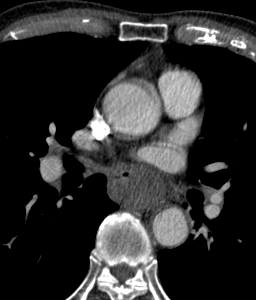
CT angiogram of the chest, axial slice.
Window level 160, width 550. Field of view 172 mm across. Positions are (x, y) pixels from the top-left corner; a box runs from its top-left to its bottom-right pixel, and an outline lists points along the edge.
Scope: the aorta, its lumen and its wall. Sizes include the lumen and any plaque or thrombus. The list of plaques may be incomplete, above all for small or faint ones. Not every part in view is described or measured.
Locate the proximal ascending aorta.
(104, 83)-(159, 135).
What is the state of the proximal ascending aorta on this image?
Slightly wide (borderline), with no dissection or stenosis.
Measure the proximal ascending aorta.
39 x 35 mm.
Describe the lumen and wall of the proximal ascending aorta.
Lumen: near 240 HU.
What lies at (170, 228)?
Lumen of the descending aorta.
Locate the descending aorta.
(153, 208)-(189, 244).
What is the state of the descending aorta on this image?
Single lumen, without aneurysm or stenosis.
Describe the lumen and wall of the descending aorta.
Lumen: near 240 HU.
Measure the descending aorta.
Measuring 26 by 24 mm.